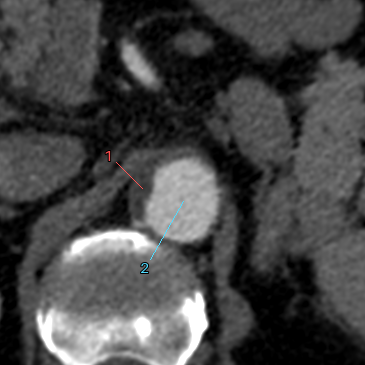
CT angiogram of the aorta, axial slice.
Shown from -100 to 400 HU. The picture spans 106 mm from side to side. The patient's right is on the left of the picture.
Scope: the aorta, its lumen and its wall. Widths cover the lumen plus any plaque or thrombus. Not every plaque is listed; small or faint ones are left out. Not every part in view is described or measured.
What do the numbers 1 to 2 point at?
1. Non-calcified plaque or thrombus in the aorta.
2. Patent lumen of the aorta.
Mild dilatation of the aorta. Atherosclerosis, with non-calcified plaque or thrombus.